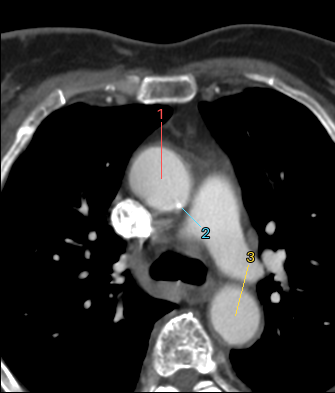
CT angiography of the chest, axial slice.
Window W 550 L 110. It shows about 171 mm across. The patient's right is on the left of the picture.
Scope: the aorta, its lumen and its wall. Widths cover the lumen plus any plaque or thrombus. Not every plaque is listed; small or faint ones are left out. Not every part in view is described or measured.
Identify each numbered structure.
1. Contrast-filled lumen of the ascending aorta.
2. Wall calcification in the ascending aorta.
3. Contrast-filled lumen of the descending aorta.
No aneurysm, dissection or stenosis here. Atherosclerosis, with aortic wall calcification.